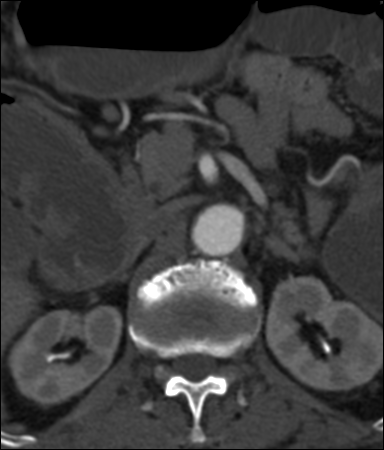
Transverse CT angiogram image through the abdomen.
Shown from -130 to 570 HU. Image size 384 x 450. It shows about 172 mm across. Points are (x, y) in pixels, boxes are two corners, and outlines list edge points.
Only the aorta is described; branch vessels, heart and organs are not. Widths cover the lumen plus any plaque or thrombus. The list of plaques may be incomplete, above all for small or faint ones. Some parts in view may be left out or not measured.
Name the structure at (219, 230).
Contrast-filled lumen of the abdominal aorta.
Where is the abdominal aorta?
(192, 204)-(246, 255).
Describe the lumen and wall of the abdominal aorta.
Contrast-filled lumen: near 320 HU.
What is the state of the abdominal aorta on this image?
No aneurysm, dissection or stenosis.
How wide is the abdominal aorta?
25 x 23 mm.